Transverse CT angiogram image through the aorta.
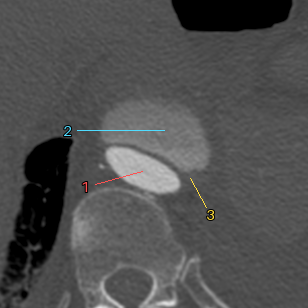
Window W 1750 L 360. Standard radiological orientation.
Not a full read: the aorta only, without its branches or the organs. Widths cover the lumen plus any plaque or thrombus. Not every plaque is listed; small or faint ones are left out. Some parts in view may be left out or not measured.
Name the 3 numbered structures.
1. True lumen of the aorta.
2. False lumen of the aorta.
3. Non-calcified wall material in the aorta.
Dissection of the aorta.